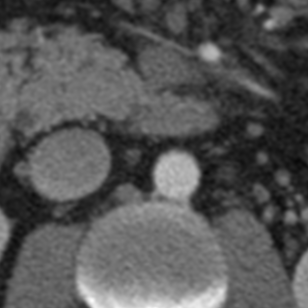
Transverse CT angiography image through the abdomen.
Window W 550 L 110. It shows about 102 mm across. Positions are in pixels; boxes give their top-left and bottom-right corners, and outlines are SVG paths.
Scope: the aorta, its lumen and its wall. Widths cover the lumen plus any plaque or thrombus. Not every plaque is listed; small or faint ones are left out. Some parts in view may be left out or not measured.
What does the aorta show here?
Abdominal aorta x1=156 y1=154 x2=197 y2=197: normal, about 14 mm across.